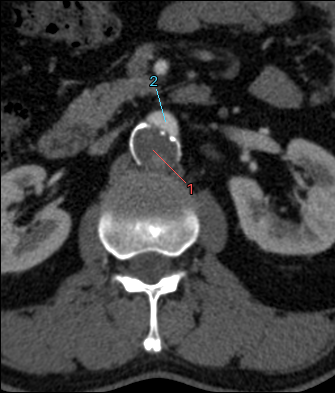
Transverse CT angiography image through the abdomen.
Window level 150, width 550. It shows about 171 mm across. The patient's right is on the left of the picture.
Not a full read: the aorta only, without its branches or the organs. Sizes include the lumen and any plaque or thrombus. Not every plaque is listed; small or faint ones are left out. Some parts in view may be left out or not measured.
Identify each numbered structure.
1. Non-calcified plaque or thrombus in the abdominal aorta.
2. True lumen of the abdominal aorta.
Dissection of the abdominal aorta. Aortic wall calcification.